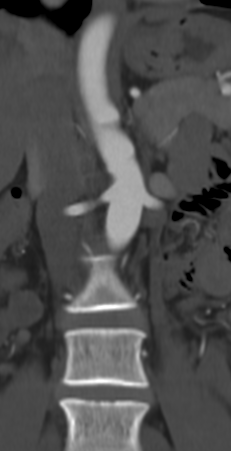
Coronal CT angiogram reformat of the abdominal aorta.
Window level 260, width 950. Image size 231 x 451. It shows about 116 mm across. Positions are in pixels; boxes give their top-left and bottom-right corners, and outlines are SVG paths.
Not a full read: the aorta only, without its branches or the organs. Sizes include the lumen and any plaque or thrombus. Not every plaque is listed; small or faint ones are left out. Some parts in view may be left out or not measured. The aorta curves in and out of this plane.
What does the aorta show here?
Aorta from the descending thoracic part to the abdominal part outline M100 17L110 19L104 60L106 96L118 113L119 130L132 144L146 191L138 225L119 248L110 246L106 234L109 203L105 196L113 176L101 155L79 82L81 40L89 25Z: not aneurysmal, dissected or narrowed, greatest width here about 18 mm.